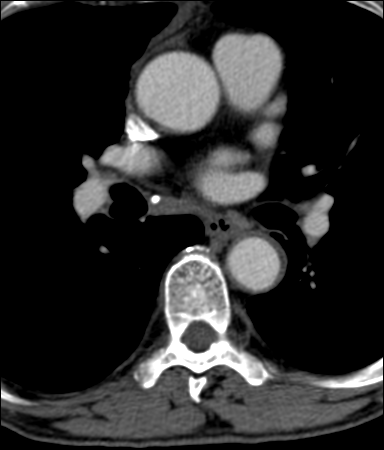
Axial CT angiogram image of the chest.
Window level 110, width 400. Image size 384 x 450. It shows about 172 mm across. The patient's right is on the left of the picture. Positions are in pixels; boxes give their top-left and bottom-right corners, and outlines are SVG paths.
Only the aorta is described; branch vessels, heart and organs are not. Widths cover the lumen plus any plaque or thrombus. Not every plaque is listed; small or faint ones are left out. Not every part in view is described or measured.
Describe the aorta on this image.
Proximal ascending aorta x1=137 y1=53 x2=218 y2=129: slightly wide (borderline), with no dissection or stenosis, diameter about 36 mm.
Descending aorta x1=227 y1=234 x2=285 y2=291: single lumen, without aneurysm or stenosis, measuring 27 by 26 mm. Contrast-filled lumen: outline M252 237L264 240L278 258V272L272 282L263 288L253 289L240 282L228 264V257L234 246Z. Non-calcified plaque or thrombus: outline M265 237L275 240L285 256L284 276L277 285H273V281L279 272V258Z, along the left wall.